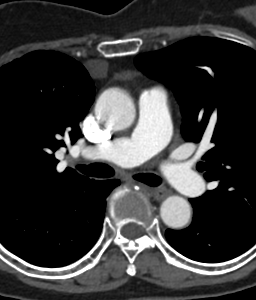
CT angiography of the chest, axial slice.
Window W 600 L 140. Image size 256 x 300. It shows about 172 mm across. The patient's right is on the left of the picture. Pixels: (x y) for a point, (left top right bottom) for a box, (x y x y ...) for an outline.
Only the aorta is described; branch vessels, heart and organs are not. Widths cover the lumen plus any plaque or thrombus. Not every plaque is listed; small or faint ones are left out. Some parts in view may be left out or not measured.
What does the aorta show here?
Ascending aorta (95 90 133 129): not aneurysmal, dissected or narrowed, diameter about 26 mm. Contrast-filled lumen: about 330 HU.
Descending thoracic aorta (161 197 189 226): not aneurysmal, dissected or narrowed, measuring 20 by 19 mm. Contrast-filled lumen: about 310 HU.